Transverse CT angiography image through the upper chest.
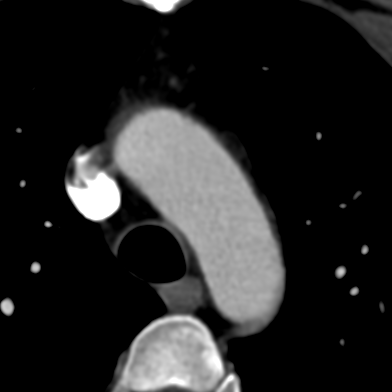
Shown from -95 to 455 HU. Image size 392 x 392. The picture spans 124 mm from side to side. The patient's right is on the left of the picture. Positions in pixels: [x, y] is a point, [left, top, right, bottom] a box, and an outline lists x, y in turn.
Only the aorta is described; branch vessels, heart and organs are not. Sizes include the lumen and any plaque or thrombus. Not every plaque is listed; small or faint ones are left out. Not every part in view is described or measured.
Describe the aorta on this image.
Aortic arch: outline [151, 110, 171, 110, 199, 125, 233, 161, 261, 208, 280, 265, 276, 295, 263, 315, 234, 319, 219, 308, 187, 235, 115, 162, 119, 136, 139, 114]
- finding: single lumen, without aneurysm or stenosis
- size: cut lengthwise, about 27 mm wide